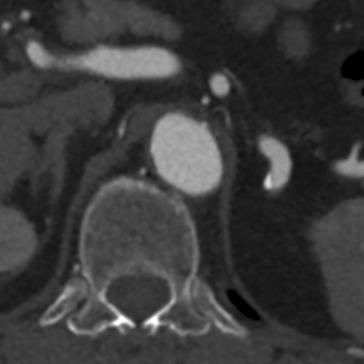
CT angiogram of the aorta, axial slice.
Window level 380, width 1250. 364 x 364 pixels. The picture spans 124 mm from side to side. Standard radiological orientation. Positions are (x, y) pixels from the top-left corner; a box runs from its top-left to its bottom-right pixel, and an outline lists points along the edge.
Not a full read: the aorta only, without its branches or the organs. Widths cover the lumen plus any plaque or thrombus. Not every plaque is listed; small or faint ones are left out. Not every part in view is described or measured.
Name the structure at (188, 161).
Contrast-filled lumen of the aorta.
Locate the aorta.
(150, 112)-(221, 194).
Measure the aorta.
About 22 mm wide, cut at a slant.
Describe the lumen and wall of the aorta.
Contrast-filled lumen: near 550 HU.
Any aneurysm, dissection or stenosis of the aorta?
No aneurysm, dissection or stenosis.